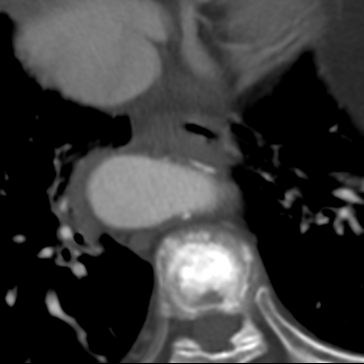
Axial CT angiography image of the chest.
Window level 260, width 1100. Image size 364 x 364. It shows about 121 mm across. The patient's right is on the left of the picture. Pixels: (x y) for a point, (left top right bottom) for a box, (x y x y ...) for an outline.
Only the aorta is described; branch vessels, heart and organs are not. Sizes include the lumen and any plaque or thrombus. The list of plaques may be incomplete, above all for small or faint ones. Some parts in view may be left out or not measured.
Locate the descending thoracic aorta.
(86 153 226 228).
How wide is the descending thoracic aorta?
Seen along its length, about 25 mm in width.
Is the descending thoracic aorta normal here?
Not aneurysmal, dissected or narrowed.
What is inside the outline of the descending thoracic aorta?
Lumen: about 380 HU. Non-calcified wall material: (222 204), near 70 HU.